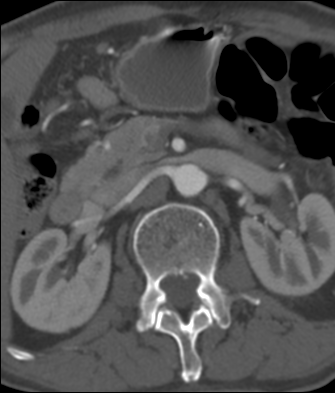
Transverse CT angiography image through the abdomen.
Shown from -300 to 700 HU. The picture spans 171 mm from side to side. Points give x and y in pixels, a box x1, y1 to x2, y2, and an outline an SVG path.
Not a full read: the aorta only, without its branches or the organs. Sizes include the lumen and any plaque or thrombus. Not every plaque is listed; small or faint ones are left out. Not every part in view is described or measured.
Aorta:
Abdominal aorta x1=169 y1=165 x2=206 y2=194: normal, short axis about 15 mm (oblique cut).
Impression:
Normal aorta here.